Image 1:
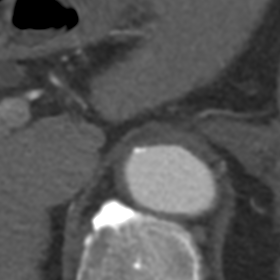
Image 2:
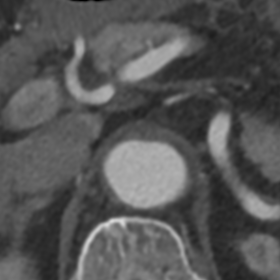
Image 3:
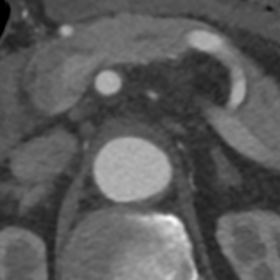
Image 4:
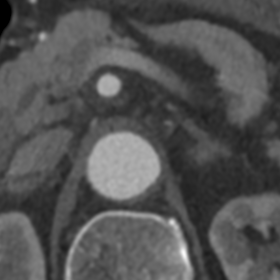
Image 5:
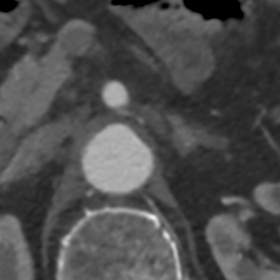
Consecutive axial CT angiogram images running from head to feet.
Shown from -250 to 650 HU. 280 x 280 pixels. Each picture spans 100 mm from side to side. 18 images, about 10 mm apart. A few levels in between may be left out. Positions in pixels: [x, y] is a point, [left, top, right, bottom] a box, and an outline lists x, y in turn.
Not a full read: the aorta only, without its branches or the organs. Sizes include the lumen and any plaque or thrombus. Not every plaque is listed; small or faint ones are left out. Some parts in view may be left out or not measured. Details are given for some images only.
Image 4. Aorta [87, 132, 160, 197]: single lumen, without aneurysm or stenosis, diameter about 25 mm.
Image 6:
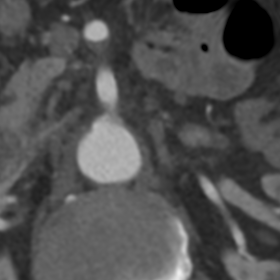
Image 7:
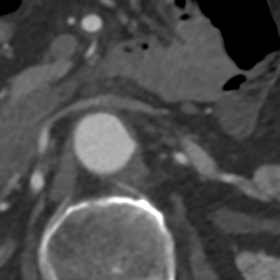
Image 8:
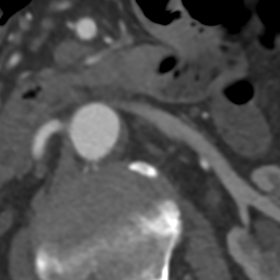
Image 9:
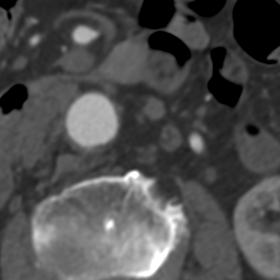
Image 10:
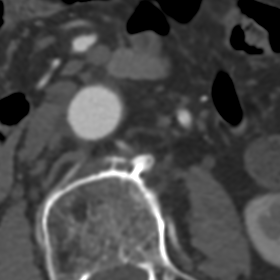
Image 7. Abdominal aorta [74, 114, 133, 173]: single lumen, without aneurysm or stenosis, diameter about 21 mm.
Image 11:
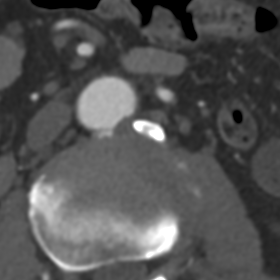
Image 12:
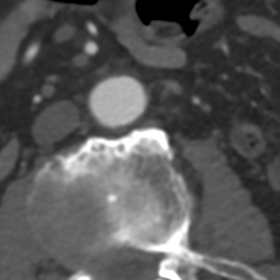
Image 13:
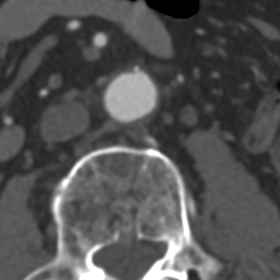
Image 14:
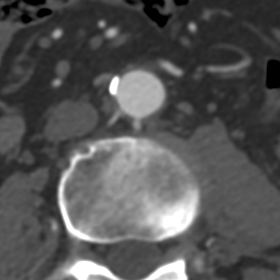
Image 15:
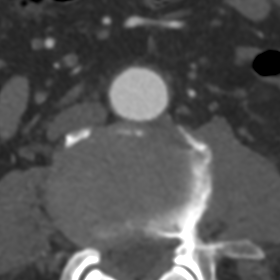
Image 12. Abdominal aorta [89, 76, 145, 126]: no aneurysm, dissection or stenosis, measuring 20 by 18 mm.
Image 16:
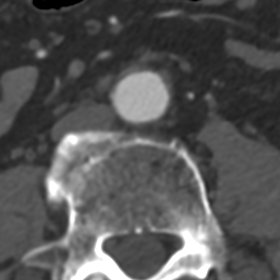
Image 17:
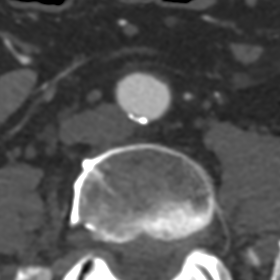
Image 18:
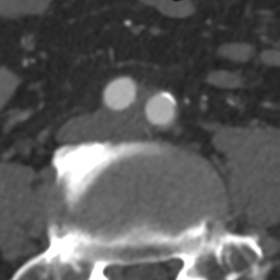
Image 16. Abdominal aorta [110, 72, 167, 122]: single lumen, without aneurysm or stenosis, about 19 mm across.
Conclusion:
No aneurysm, dissection or stenosis on these images. Atherosclerosis, with calcified plaque and non-calcified plaque or thrombus.